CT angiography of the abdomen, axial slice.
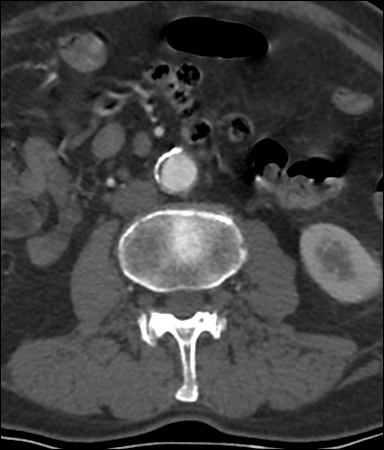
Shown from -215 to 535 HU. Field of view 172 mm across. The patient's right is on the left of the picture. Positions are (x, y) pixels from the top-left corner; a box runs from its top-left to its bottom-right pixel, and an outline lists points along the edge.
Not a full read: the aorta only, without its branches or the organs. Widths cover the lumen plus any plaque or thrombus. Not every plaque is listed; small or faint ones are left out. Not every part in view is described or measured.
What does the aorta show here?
Abdominal aorta outline (170, 150) (185, 152) (195, 163) (197, 177) (188, 191) (166, 192) (156, 182) (153, 173) (155, 162) (160, 155): single lumen, without aneurysm or stenosis, 20 x 19 mm. Patent lumen: outline (183, 152) (194, 161) (197, 173) (188, 191) (175, 192) (162, 182) (161, 169) (166, 158) (173, 153). Calcified plaque: (174, 150), along the anterior wall.